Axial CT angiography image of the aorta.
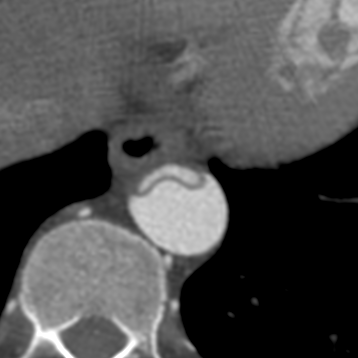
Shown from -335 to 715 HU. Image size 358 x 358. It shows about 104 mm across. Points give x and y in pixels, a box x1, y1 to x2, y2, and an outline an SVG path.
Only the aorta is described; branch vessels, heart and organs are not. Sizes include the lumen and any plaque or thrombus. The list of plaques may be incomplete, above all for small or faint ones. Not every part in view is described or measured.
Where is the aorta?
x1=131 y1=165 x2=226 y2=254.
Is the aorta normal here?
Dissection.
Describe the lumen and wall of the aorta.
True lumen: (x=183, y=174), along the anterior wall. False lumen: outline M166 179L182 188H203L204 182L212 179L220 189L224 228L203 252H171L157 245L135 221L131 198L146 195Z, about 470 HU.
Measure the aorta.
Diameter about 27 mm.